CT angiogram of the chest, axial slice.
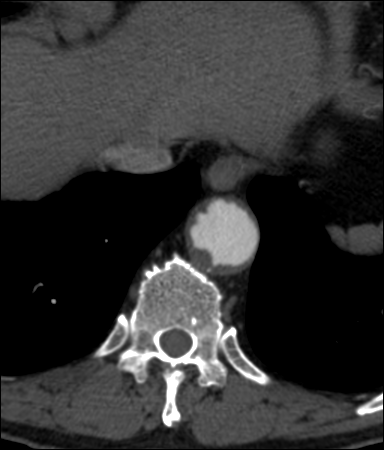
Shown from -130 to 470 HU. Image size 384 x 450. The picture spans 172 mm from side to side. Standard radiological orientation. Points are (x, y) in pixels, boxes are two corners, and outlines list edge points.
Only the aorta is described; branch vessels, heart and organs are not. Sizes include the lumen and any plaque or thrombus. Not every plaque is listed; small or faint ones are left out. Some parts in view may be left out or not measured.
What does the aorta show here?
[{"segment": "descending thoracic aorta", "location": "outline (213, 200) (236, 201) (242, 204) (257, 222) (258, 245) (254, 255) (242, 267) (231, 272) (213, 272) (202, 267) (191, 256) (186, 245) (186, 227) (189, 219) (203, 204)", "finding": "wider than usual", "size": "33 x 33 mm", "patent lumen": "outline (216, 201) (234, 204) (245, 212) (255, 229) (254, 248) (240, 263) (213, 263) (212, 253) (207, 248) (195, 245) (192, 228) (198, 224) (200, 215) (205, 215), near 280 HU", "non-calcified plaque or thrombus": "outline (205, 203) (209, 203) (207, 212) (200, 213) (197, 224) (191, 228) (194, 245) (207, 249) (212, 255) (214, 265) (241, 264) (239, 269) (231, 272) (213, 272) (202, 267) (191, 256) (186, 245) (186, 227) (191, 216), along the right posterior wall"}]